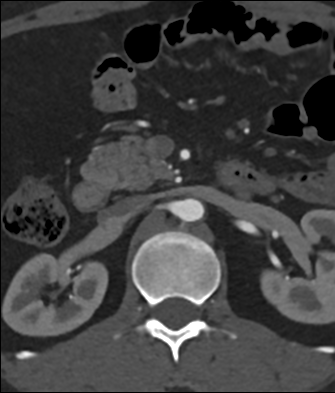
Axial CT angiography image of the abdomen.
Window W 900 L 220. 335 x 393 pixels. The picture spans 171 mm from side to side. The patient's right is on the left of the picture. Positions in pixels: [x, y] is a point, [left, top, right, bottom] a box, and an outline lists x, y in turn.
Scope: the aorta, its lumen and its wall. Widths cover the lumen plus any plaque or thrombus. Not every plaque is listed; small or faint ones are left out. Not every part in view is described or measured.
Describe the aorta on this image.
Abdominal aorta [173, 199, 202, 220]: unremarkable, about 11 mm wide, cut at a slant. Patent lumen: near 430 HU.